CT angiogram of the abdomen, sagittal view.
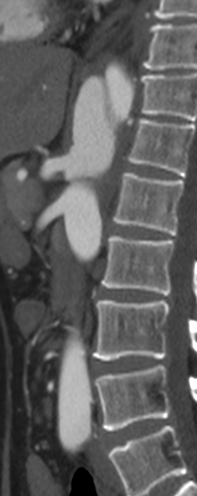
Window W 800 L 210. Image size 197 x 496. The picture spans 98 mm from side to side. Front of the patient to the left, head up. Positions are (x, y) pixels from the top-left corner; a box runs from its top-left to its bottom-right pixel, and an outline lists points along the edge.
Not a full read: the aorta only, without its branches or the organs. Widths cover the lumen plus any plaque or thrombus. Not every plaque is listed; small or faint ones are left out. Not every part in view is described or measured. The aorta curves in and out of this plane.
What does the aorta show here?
Aorta from the diaphragm to the abdominal part outline (110, 66) (117, 66) (131, 84) (130, 106) (115, 131) (108, 165) (94, 180) (84, 184) (89, 190) (78, 190) (69, 187) (71, 181) (65, 172) (65, 156) (74, 145) (74, 109) (85, 81) (91, 76) (102, 76): dissection, with two lumens, greatest width here about 26 mm. True lumen: outline (110, 66) (117, 66) (132, 86) (130, 106) (123, 120) (116, 120) (112, 113) (110, 93) (105, 77) (105, 72). False lumen: (90, 133), near 340 HU.
Abdominal aorta outline (67, 188) (92, 191) (95, 196) (100, 216) (100, 242) (95, 254) (89, 260) (82, 260) (78, 256) (66, 234) (64, 193): single lumen, without aneurysm or stenosis, up to about 18 mm wide on this picture.
Abdominal aorta outline (70, 339) (77, 339) (82, 346) (89, 381) (91, 394) (89, 427) (91, 431) (86, 440) (61, 440) (60, 438) (60, 410) (58, 407) (60, 378) (65, 351): not aneurysmal, dissected or narrowed, up to about 16 mm wide on this picture.